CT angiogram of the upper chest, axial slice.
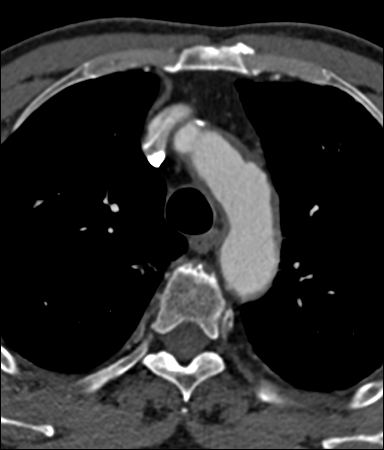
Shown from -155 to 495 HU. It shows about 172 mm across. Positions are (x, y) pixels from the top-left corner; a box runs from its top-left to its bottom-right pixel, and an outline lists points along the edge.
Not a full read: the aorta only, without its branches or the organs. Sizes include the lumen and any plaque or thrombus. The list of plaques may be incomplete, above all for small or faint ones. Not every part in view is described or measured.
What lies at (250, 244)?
Patent lumen of the aortic arch.
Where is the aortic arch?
Outline (197, 120) (215, 126) (239, 143) (258, 162) (276, 193) (279, 238) (276, 244) (278, 261) (275, 273) (263, 290) (248, 297) (241, 297) (227, 286) (221, 266) (221, 247) (225, 239) (221, 215) (186, 156) (174, 147) (176, 132) (179, 129) (190, 128).
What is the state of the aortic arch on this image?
Single lumen, without aneurysm or stenosis.
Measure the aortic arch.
Seen along its length, about 26 mm in width.
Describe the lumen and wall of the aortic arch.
Patent lumen: near 270 HU. Non-calcified wall material: outline (215, 201) (218, 201) (224, 210) (228, 230) (224, 229); outline (224, 134) (239, 143) (254, 161) (245, 161) (224, 138); outline (272, 192) (276, 193) (278, 200) (279, 230) (273, 228) (270, 204). Calcified plaque: (200, 123).